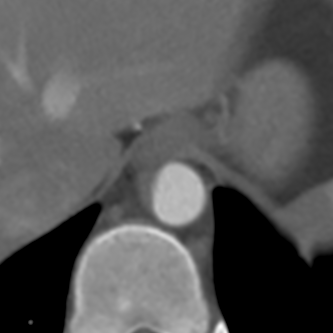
CT angiography of the aorta, axial slice.
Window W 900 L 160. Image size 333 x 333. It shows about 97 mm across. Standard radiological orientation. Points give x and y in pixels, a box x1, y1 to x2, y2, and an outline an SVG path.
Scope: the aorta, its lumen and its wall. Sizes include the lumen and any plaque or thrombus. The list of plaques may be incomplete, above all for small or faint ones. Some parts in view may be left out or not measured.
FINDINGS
Aorta x1=144 y1=164 x2=203 y2=223: dissected, with a true and a false lumen, measuring 18 by 17 mm. True lumen: about 360 HU. False lumen: outline M153 170L157 171L160 215L144 192V183Z, along the right wall, near 160 HU.
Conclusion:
Dissection of the aorta.